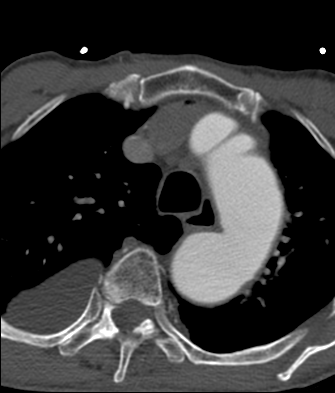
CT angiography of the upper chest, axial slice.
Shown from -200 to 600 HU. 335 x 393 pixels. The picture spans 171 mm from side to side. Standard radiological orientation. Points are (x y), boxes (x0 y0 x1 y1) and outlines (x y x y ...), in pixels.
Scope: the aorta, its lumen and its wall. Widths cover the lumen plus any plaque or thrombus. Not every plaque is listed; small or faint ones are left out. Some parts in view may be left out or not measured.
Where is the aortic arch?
Outline (209 113 233 119 236 131 254 140 253 152 266 161 277 181 283 214 270 251 252 280 226 299 200 302 177 289 173 282 172 262 187 236 221 231 207 172 202 159 190 148 191 131).
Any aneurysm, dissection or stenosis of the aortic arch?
Partly aneurysmal.
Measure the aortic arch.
Seen along its length, about 36 mm in width.
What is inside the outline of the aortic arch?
Lumen: about 370 HU.